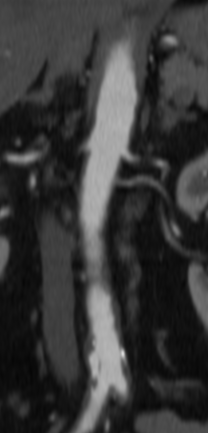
CT angiogram of the abdomen, coronal view.
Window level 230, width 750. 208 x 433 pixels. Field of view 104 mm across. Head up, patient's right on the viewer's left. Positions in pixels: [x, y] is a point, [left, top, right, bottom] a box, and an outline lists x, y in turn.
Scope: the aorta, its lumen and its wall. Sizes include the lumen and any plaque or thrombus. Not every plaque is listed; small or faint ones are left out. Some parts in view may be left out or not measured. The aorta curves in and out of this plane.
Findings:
Aorta from the diaphragm to the abdominal part outline [117, 49, 126, 49, 126, 54, 129, 56, 135, 102, 125, 150, 117, 159, 96, 233, 93, 238, 88, 238, 86, 224, 83, 220, 84, 182, 91, 155, 88, 144, 97, 122, 98, 104, 105, 74, 112, 54, 116, 54]: single lumen, without aneurysm or stenosis, greatest width here about 18 mm.
Abdominal aorta [83, 290, 132, 402]: single lumen, without aneurysm or stenosis, up to about 20 mm wide on this picture. Contrast-filled lumen: outline [93, 290, 101, 290, 108, 298, 112, 329, 120, 347, 120, 370, 125, 381, 124, 392, 112, 383, 108, 386, 101, 402, 92, 401, 94, 389, 101, 379, 100, 373, 94, 374, 95, 371, 90, 362, 90, 356, 95, 350, 96, 343, 93, 330, 94, 321, 91, 315], about 370 HU. Non-calcified wall material: [88, 396]; outline [88, 338, 91, 339, 94, 350, 87, 363, 84, 350]; outline [122, 361, 129, 366, 132, 389, 130, 400, 129, 402, 116, 402, 112, 392, 104, 401, 111, 385, 121, 393, 126, 392, 126, 381, 121, 370].
Impression:
In the parts described, no aneurysm, dissection or stenosis here. Atherosclerosis, with non-calcified plaque or thrombus.